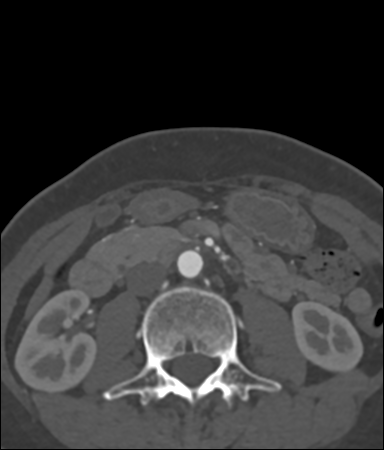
Axial CT angiography image of the abdomen.
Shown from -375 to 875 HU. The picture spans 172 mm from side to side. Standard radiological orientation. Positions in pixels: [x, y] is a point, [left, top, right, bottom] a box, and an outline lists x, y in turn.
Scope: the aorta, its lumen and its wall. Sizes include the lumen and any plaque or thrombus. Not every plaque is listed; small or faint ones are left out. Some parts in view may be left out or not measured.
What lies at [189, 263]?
Lumen of the abdominal aorta.
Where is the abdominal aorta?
Outline [185, 252, 194, 252, 200, 257, 200, 267, 194, 275, 185, 275, 179, 268, 179, 258].
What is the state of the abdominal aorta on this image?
Single lumen, without aneurysm or stenosis.
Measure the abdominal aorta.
11 x 10 mm.
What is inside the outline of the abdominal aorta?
Lumen: near 550 HU.